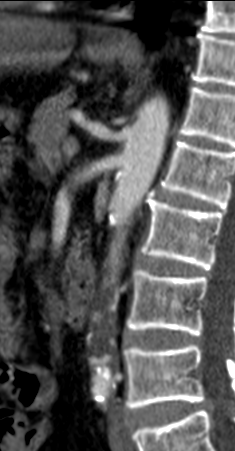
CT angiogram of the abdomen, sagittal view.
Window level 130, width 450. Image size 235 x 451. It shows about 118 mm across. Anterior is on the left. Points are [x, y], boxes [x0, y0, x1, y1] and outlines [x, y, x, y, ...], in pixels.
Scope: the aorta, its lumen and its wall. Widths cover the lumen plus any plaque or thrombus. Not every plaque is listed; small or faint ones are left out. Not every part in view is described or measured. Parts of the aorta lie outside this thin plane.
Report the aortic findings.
Abdominal aorta outline [153, 99, 162, 99, 167, 108, 168, 139, 164, 140, 147, 192, 135, 206, 130, 228, 118, 233, 112, 231, 109, 207, 118, 184, 115, 178, 119, 169, 117, 160, 125, 148, 121, 130, 130, 128, 131, 121, 139, 118, 139, 110]: single lumen, without aneurysm or stenosis, up to about 20 mm wide on this picture. Non-calcified wall material: outline [132, 212, 135, 214, 129, 223, 130, 228, 122, 231, 120, 226, 128, 221, 127, 217], near 80 HU. Calcified plaque: [111, 218]; [119, 174].
Abdominal aorta [86, 285, 119, 402]: luminal narrowing, only partly in this plane. Lumen: outline [99, 369, 107, 372, 110, 377, 112, 387, 109, 390, 97, 389, 93, 386, 93, 378], near 220 HU. Non-calcified wall material: [93, 369]; [102, 335]. Calcified plaque: [99, 398].